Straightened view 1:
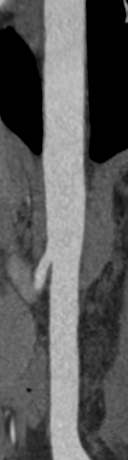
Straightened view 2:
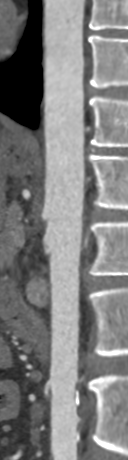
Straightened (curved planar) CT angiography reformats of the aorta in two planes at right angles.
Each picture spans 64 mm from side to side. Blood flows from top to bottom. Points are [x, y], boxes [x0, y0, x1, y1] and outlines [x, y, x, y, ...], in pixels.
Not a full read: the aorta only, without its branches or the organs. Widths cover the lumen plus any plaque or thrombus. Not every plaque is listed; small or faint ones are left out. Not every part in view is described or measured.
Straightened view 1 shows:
Aorta from the descending thoracic part to the abdominal part: [42, 0, 89, 459]
- finding: normal
- size: up to about 20 mm wide on this picture
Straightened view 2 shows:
Aorta from the descending thoracic part to the abdominal part: [42, 0, 84, 459]
- finding: no aneurysm, dissection or stenosis
- size: greatest width here about 20 mm
- wall calcification: [77, 401]
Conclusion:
No aneurysm, dissection or stenosis here. Aortic wall calcification.